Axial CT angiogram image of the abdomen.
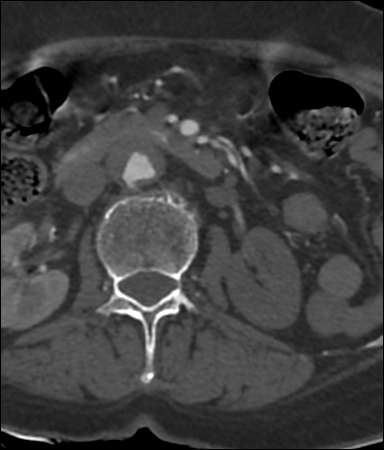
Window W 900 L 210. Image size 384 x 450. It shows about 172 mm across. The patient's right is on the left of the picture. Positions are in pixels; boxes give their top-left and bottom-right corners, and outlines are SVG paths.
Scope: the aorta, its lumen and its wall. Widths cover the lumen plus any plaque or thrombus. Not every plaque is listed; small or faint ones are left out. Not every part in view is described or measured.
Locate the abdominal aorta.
x1=113 y1=140 x2=161 y2=188.
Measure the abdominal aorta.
Measuring 22 by 21 mm.
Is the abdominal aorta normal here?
Dissection, with two lumens.
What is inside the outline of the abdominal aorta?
True lumen: outline M134 153L146 158L153 169V175L128 182L124 175Z. False lumen: (x=126, y=152), on the anterior side; (x=139, y=183), on the posterior side.